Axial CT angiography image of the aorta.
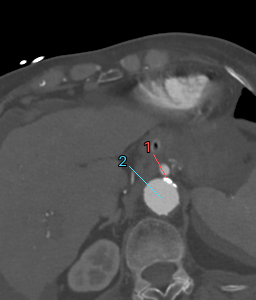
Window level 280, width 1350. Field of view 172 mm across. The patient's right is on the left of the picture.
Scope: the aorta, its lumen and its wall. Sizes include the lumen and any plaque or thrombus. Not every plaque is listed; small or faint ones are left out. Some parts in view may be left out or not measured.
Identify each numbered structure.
1. Calcified plaque in the aorta.
2. Contrast-filled lumen of the aorta.
Mild dilatation of the aorta. Atherosclerosis, with calcified plaque.